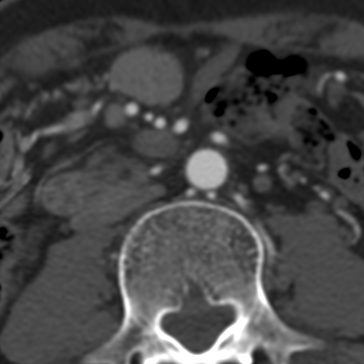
Axial CT angiography image of the abdomen.
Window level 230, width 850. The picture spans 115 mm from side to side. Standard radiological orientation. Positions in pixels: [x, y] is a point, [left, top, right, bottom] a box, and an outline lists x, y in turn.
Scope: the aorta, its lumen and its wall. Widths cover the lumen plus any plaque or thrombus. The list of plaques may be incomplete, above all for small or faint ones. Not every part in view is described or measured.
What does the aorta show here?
Abdominal aorta outline [200, 149, 213, 149, 226, 162, 224, 180, 212, 189, 195, 186, 187, 178, 187, 162]: unremarkable, diameter about 13 mm.